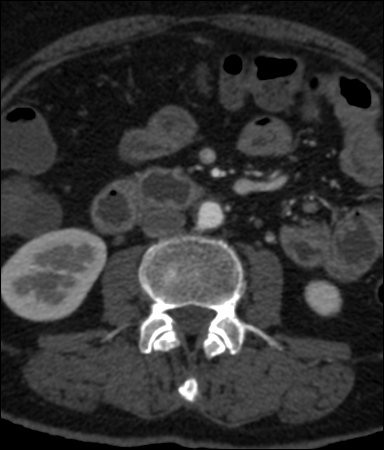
Transverse CT angiography image through the abdomen.
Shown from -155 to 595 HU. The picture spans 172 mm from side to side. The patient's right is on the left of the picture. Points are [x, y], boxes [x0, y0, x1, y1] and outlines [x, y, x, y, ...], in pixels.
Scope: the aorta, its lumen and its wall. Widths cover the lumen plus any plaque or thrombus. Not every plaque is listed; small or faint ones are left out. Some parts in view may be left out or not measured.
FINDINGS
Abdominal aorta [198, 203, 221, 227]: not aneurysmal, dissected or narrowed, about 11 mm across. Patent lumen: about 370 HU.
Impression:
No aneurysm, dissection or stenosis here.